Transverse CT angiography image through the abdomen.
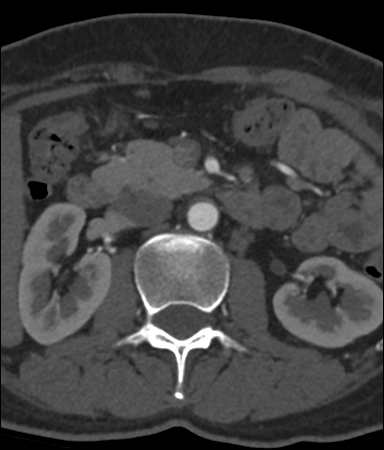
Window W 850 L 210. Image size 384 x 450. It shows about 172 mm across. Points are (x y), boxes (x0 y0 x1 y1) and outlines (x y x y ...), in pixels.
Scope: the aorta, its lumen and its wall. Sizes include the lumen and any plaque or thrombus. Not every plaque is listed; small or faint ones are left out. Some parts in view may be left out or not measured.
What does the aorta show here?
Abdominal aorta outline (197 204 209 204 215 209 215 222 210 227 195 228 189 221 189 212): no aneurysm, dissection or stenosis, 13 x 11 mm. Lumen: about 370 HU.